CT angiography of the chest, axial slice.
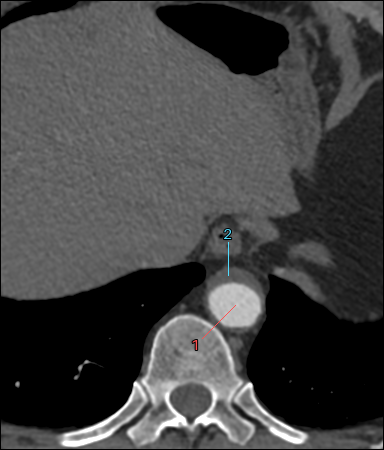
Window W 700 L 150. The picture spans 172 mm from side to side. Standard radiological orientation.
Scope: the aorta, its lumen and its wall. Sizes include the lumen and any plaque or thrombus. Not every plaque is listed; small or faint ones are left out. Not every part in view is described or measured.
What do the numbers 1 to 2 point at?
1. Lumen of the descending aorta.
2. Wall thickening in the descending aorta.
Non-enhancing wall thickening of the descending aorta.